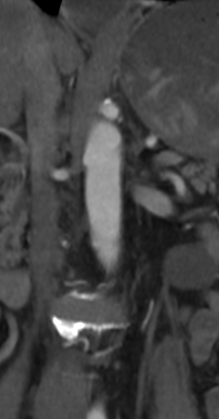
CT angiography of the abdomen, coronal view.
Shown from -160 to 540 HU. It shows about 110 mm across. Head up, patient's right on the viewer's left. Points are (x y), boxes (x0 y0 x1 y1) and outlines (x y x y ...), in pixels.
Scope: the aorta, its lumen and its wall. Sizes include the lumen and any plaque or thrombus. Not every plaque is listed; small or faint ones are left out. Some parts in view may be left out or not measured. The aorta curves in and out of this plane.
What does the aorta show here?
Abdominal aorta outline (98 123 113 126 120 139 117 146 120 159 118 164 118 230 114 242 116 255 112 260 105 260 95 244 97 239 87 207 87 166 83 157 91 132): single lumen, without aneurysm or stenosis, only partly in this plane.